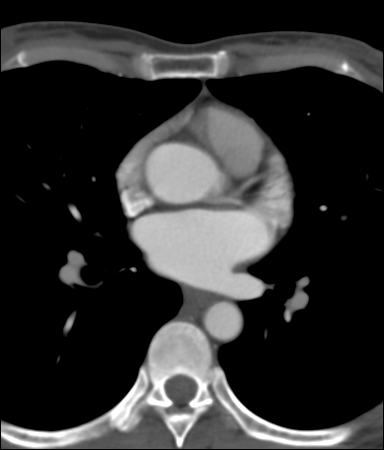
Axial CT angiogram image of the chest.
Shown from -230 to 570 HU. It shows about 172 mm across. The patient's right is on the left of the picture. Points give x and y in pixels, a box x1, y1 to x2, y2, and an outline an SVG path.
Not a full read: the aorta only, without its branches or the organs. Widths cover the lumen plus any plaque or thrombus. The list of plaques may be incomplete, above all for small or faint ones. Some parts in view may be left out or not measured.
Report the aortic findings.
Proximal ascending aorta x1=146 y1=144 x2=222 y2=203: single lumen, without aneurysm or stenosis, about 26 mm wide, cut at a slant.
Descending aorta x1=206 y1=303 x2=240 y2=338: unremarkable, diameter about 16 mm.